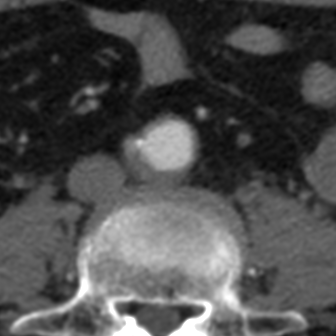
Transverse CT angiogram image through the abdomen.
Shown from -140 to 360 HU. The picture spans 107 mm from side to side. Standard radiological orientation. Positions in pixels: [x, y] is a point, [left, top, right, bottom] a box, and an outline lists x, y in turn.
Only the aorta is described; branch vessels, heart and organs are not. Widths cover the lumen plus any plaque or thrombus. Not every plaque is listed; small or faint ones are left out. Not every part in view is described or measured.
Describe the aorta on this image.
[{"segment": "abdominal aorta", "location": "[143, 123, 190, 168]", "finding": "single lumen, without aneurysm or stenosis", "size": "about 15 mm across"}]